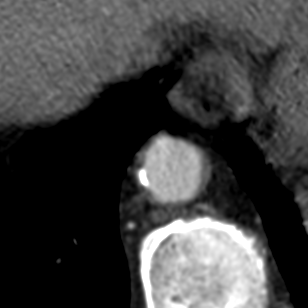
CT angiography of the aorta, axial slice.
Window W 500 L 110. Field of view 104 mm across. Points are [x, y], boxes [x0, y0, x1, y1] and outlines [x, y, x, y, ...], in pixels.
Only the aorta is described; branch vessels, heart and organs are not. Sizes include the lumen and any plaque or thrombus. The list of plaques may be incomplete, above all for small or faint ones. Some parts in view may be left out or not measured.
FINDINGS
Aorta [136, 138, 206, 202]: not aneurysmal, dissected or narrowed, measuring 24 by 22 mm. Patent lumen: outline [157, 138, 183, 142, 199, 155, 199, 183, 188, 198, 163, 201, 154, 196, 152, 180, 156, 176, 148, 174, 150, 164, 146, 152], near 200 HU. Non-calcified wall material: [141, 156], on the right anterior side. Calcified plaque: [143, 179], along the right wall.
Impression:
No aneurysm, dissection or stenosis here. Calcified and non-calcified wall material.